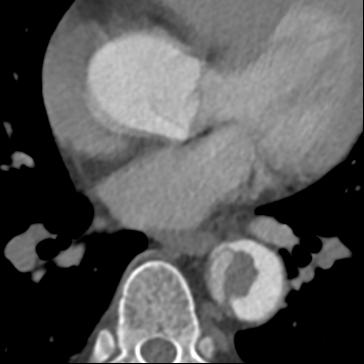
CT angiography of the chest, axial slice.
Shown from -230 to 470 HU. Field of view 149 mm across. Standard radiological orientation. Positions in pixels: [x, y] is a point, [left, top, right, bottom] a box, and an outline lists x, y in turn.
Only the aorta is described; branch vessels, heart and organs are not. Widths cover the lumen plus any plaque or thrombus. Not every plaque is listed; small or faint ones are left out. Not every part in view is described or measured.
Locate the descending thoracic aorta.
Outline [240, 239, 261, 244, 278, 258, 281, 266, 281, 297, 260, 320, 240, 319, 231, 314, 218, 304, 211, 290, 213, 251, 222, 244].
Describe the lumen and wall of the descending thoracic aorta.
True lumen: outline [219, 252, 229, 252, 232, 255, 223, 271, 221, 301, 213, 296, 211, 287, 213, 255, 218, 256], on the right side, about 210 HU. False lumen: outline [240, 239, 261, 244, 278, 258, 281, 266, 281, 297, 260, 320, 240, 319, 229, 302, 232, 298, 244, 297, 256, 279, 259, 271, 254, 266, 251, 254, 243, 250, 230, 251, 228, 246, 222, 251, 215, 250, 222, 244], on the left side, near 320 HU. Non-calcified plaque or thrombus: [239, 276].
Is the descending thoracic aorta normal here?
Dissection.
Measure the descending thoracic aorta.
34 x 30 mm.